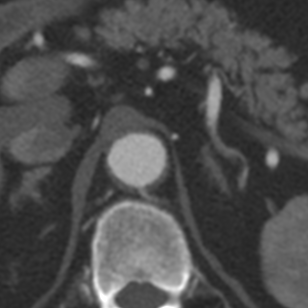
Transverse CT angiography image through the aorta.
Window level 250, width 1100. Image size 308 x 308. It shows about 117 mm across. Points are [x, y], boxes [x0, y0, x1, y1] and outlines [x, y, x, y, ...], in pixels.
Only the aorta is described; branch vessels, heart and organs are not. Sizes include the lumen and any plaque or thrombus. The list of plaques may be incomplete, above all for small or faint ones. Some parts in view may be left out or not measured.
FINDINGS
Aorta [111, 136, 162, 186]: not aneurysmal, dissected or narrowed, measuring 20 by 19 mm. Contrast-filled lumen: near 420 HU.
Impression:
No aneurysm, dissection or stenosis here.